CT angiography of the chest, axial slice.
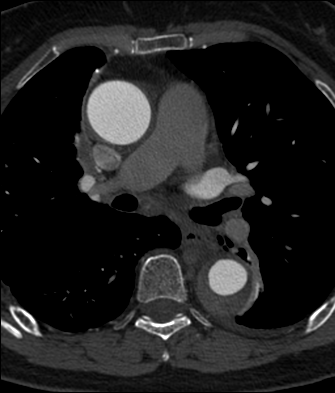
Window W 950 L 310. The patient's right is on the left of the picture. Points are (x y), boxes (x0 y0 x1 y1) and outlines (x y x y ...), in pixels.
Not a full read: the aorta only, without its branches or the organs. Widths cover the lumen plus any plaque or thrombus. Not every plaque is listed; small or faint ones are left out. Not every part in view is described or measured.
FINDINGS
Ascending aorta (88 81 150 143): no dissection or stenosis seen.
Descending aorta (194 254 252 312): non-enhancing thickening of the wall that narrows the lumen. Lumen: outline (227 259 238 263 244 269 245 281 236 291 229 294 220 294 211 287 208 274 216 262), on the left anterior side, taking 40% of the vessel's area. Wall thickening: (219 302), around most of the circumference.
Conclusion:
Non-enhancing wall thickening of the descending aorta.